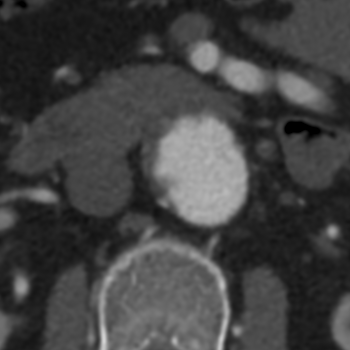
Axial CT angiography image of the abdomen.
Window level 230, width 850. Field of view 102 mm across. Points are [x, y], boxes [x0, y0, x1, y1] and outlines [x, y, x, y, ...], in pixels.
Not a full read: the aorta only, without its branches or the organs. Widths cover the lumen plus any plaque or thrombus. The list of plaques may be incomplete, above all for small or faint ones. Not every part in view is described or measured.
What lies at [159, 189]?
Non-calcified wall material in the abdominal aorta.
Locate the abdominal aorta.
[143, 118, 245, 225].
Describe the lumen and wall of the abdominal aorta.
Lumen: near 360 HU. Non-calcified wall material: outline [154, 137, 159, 140, 153, 174, 170, 186, 169, 195, 160, 203, 147, 190, 147, 166, 143, 165, 145, 148], on the right side, about 50 HU.
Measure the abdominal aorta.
Measuring 32 by 29 mm.
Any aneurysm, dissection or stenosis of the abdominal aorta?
Aneurysm.